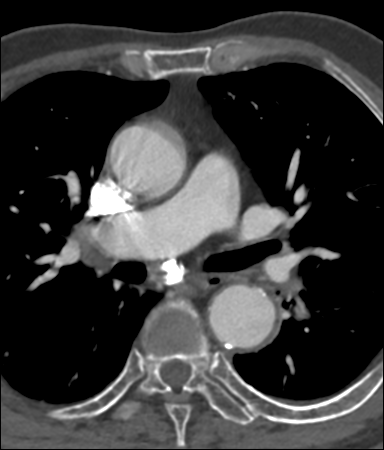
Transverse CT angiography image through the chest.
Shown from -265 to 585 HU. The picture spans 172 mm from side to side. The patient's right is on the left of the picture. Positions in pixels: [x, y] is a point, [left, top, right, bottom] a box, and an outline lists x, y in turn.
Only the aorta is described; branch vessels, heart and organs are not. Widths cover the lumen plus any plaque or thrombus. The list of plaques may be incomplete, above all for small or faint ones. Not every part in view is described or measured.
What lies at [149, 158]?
Contrast-filled lumen of the ascending aorta.
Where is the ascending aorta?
Outline [144, 123, 159, 123, 173, 129, 182, 141, 185, 152, 182, 170, 176, 182, 163, 192, 129, 189, 120, 182, 114, 170, 111, 150, 116, 139, 124, 131].
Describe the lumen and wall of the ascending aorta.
Contrast-filled lumen: about 330 HU.
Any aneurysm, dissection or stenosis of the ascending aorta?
No aneurysm, dissection or stenosis.
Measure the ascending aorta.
Measuring 33 by 31 mm.
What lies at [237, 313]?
Contrast-filled lumen of the descending aorta.
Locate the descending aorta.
Outline [232, 287, 263, 291, 272, 306, 269, 330, 254, 344, 228, 347, 212, 325, 212, 307, 216, 299].
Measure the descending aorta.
Diameter about 28 mm.
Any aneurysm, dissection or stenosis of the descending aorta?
Single lumen, without aneurysm or stenosis.
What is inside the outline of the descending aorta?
Contrast-filled lumen: near 330 HU. Calcified plaque: [228, 346], along the posterior wall; [263, 294], on the left anterior side.